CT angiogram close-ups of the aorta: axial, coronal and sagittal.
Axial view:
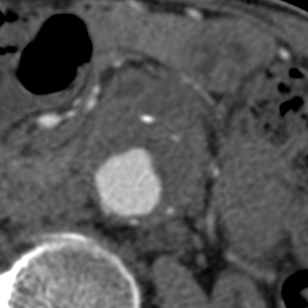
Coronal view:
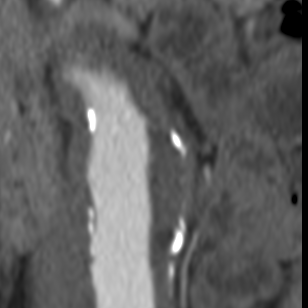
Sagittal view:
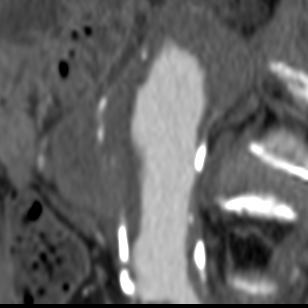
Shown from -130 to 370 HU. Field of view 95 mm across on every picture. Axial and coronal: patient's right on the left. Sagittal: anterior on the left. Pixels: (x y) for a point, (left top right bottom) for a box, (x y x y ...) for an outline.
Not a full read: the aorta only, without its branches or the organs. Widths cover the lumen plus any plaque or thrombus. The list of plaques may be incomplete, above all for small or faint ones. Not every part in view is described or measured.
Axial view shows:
Abdominal aorta (86 114 191 226): aneurysmal dilatation, measuring 34 by 33 mm. Lumen: outline (132 149 143 149 150 158 152 174 159 181 159 197 150 211 123 215 106 196 99 194 97 173 110 158 123 156), on the right posterior side. Non-calcified wall material: (167 161).
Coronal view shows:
Abdominal aorta (58 36 198 307): aneurysm, greatest width here about 32 mm. Lumen: (124 202). Non-calcified wall material: (164 176). Calcified plaque: (91 113); (91 118); (177 244).
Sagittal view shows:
Abdominal aorta (95 19 234 303): aneurysmal dilatation, up to about 32 mm wide on this picture. Lumen: (168 115). Non-calcified wall material: (124 166); (192 235). Calcified plaque: (123 249); (125 284); (199 255).
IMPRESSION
Aneurysm of the abdominal aorta. Calcified plaque and non-calcified plaque or thrombus.